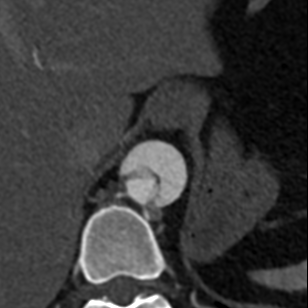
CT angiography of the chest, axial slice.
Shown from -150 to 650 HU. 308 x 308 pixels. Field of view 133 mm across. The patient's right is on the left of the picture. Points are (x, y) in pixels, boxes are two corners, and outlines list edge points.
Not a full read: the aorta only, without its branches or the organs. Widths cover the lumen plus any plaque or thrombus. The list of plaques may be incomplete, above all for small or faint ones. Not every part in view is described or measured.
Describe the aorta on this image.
Descending thoracic aorta outline (146, 142) (170, 145) (183, 159) (183, 187) (168, 203) (139, 203) (126, 192) (126, 179) (122, 173) (123, 162) (136, 146): dissection, about 28 mm across. True lumen: outline (142, 173) (150, 173) (156, 185) (155, 198) (150, 198) (145, 203) (139, 203) (132, 198) (126, 187) (129, 179) (141, 177), on the right posterior side, near 380 HU. False lumen: (163, 160), near 340 HU.